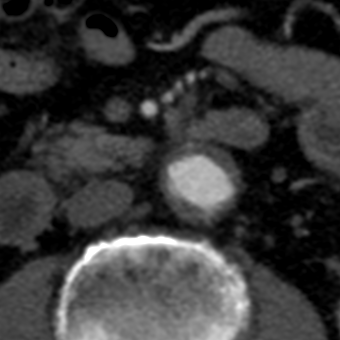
Axial CT angiogram image of the abdomen.
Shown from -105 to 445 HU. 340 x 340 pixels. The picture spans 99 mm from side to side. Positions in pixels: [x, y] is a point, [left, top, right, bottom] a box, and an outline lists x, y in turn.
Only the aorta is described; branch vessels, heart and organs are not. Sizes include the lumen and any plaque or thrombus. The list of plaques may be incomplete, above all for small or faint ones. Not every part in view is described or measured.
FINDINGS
Abdominal aorta [162, 143, 239, 221]: not aneurysmal, dissected or narrowed, 23 x 22 mm. Lumen: outline [192, 155, 206, 157, 228, 176, 232, 193, 216, 207, 199, 207, 169, 188, 169, 165], about 280 HU. Non-calcified wall material: [189, 209], around most of the circumference, about 60 HU.
Impression:
No aneurysm, dissection or stenosis here. Atherosclerosis, with non-calcified plaque or thrombus.